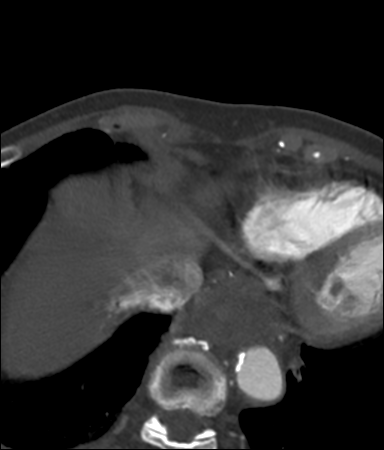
Transverse CT angiography image through the aorta.
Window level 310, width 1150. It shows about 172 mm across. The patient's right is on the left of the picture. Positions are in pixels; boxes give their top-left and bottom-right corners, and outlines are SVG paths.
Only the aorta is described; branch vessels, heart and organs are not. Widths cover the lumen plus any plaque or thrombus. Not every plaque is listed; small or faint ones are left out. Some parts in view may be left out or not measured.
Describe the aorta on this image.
Aorta x1=234 y1=348 x2=281 y2=402: not aneurysmal, dissected or narrowed, short axis about 20 mm (oblique cut). Wall calcification: (x=241, y=357), on the right anterior side.